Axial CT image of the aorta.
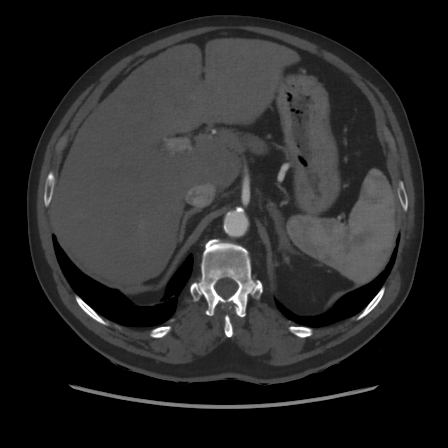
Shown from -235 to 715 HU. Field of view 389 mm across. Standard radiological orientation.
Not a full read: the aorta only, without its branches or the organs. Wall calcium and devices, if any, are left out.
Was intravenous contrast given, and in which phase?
This is an arterial-phase CT angiogram. The aortic blood measures about 340 HU.
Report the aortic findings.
No aneurysm or dissection.